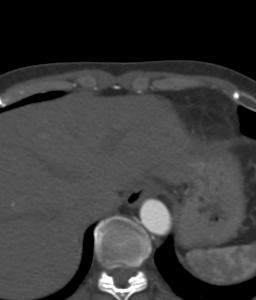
Transverse CT angiogram image through the aorta.
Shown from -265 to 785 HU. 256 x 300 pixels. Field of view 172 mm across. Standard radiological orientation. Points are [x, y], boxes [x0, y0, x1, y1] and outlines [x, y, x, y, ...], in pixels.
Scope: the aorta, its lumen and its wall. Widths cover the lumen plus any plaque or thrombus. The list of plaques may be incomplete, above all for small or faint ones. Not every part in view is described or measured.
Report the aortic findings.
Aorta outline [148, 199, 154, 199, 161, 202, 168, 211, 170, 225, 168, 230, 163, 234, 151, 232, 140, 221, 140, 209, 143, 203]: normal, short axis about 19 mm (oblique cut). Lumen: about 510 HU.